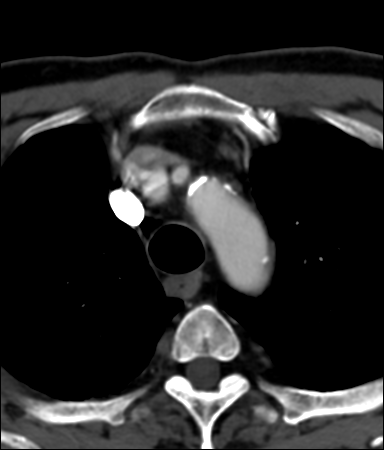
Transverse CT angiography image through the upper chest.
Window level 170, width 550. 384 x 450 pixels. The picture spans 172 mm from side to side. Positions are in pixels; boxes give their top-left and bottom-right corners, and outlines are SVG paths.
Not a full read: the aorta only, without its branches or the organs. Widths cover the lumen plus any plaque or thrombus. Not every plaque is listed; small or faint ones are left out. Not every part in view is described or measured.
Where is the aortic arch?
Outline M197 174L218 177L232 185L236 189V198L260 224L266 243L267 262L263 267V279L255 287H239L230 280L221 265L213 242L188 205V181Z.
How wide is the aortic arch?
Seen along its length, about 22 mm in width.
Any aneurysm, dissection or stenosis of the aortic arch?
No aneurysm, dissection or stenosis.
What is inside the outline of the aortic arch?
Contrast-filled lumen: near 250 HU. Wall calcification: (x=193, y=187); (x=227, y=187).